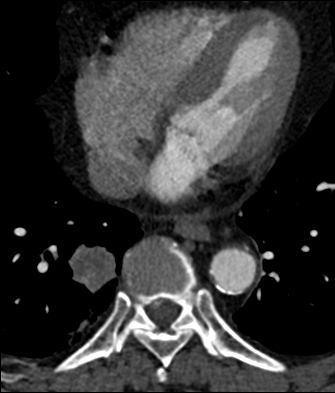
Axial CT angiogram image of the chest.
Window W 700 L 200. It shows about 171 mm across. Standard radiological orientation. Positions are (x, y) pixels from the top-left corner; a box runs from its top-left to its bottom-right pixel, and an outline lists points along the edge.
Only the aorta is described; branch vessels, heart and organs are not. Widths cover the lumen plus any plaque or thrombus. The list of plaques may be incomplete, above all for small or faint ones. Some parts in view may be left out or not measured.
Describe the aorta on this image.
Descending aorta: (204, 240)-(262, 298)
- finding: no aneurysm, dissection or stenosis
- size: about 30 mm across
- contrast-filled lumen: (233, 270)
- non-calcified wall material: (234, 244), around most of the circumference, about -20 HU
- calcified plaque: (221, 289), along the right posterior wall; (230, 292), along the posterior wall